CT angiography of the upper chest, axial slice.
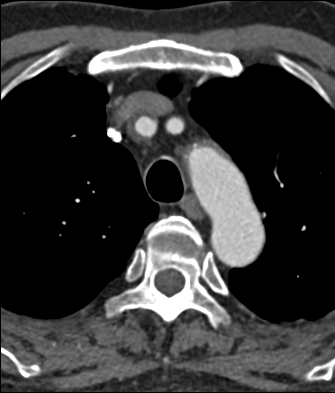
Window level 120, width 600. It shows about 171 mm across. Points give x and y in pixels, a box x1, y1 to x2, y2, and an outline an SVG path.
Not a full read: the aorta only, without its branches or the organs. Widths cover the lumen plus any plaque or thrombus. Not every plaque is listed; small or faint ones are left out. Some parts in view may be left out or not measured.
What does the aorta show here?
Aortic arch x1=190 y1=148 x2=262 y2=265: no aneurysm, dissection or stenosis, cut lengthwise, about 25 mm wide. Patent lumen: near 270 HU.